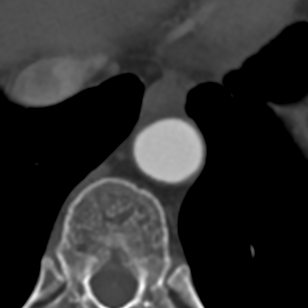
CT angiogram of the chest, axial slice.
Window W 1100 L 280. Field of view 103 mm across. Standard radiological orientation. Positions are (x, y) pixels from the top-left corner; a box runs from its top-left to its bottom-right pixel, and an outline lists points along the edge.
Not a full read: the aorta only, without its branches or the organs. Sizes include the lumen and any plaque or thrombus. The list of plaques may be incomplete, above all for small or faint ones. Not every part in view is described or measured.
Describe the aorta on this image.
[{"segment": "descending aorta", "location": "outline (160, 121) (181, 121) (189, 125) (199, 139) (199, 164) (181, 180) (155, 178) (145, 172) (136, 159) (134, 143) (138, 135)", "finding": "no aneurysm, dissection or stenosis", "size": "diameter about 21 mm"}]